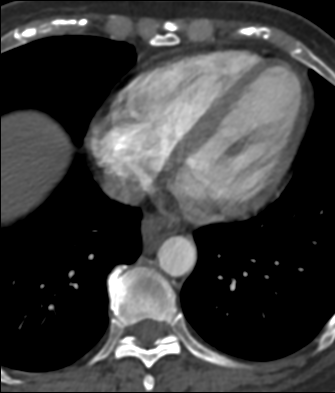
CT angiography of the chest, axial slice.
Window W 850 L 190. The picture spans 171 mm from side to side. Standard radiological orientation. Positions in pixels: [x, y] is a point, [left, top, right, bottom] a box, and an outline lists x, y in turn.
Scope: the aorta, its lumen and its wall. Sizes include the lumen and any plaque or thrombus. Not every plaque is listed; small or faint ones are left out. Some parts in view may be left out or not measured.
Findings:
Descending aorta outline [172, 237, 185, 238, 194, 248, 193, 265, 179, 275, 171, 275, 160, 266, 161, 246]: normal, diameter about 19 mm.
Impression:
Normal aorta here.